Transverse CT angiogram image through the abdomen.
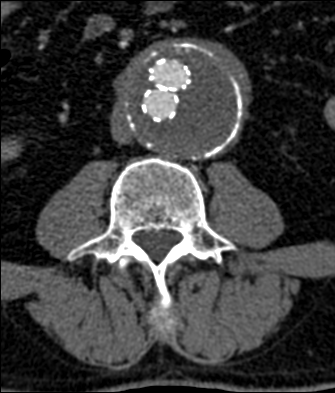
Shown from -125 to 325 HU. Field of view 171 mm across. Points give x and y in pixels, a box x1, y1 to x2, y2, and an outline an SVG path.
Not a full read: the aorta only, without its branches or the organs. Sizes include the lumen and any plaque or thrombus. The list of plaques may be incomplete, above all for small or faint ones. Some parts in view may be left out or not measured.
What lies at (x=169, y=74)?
Lumen of the abdominal aorta.
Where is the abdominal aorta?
x1=124 y1=41 x2=240 y2=158.
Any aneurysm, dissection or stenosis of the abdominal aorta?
Aneurysmal dilatation.
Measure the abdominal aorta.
Measuring 61 by 57 mm.
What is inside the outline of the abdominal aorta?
Lumen: (x=159, y=102), on the right side; (x=169, y=74), on the right anterior side. Non-calcified plaque or thrombus: (x=205, y=113). Wall calcification: (x=217, y=149), along the left posterior wall. Bright stent struts ring the lumen.